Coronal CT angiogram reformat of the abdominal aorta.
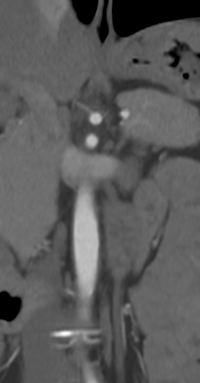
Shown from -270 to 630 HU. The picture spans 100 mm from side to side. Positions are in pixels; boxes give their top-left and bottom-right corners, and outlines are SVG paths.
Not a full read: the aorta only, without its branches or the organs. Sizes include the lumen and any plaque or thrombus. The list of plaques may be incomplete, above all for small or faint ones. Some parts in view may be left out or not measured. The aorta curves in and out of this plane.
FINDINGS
Abdominal aorta x1=70 y1=194 x2=100 y2=295: single lumen, without aneurysm or stenosis, only partly in this plane.
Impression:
No aneurysm, dissection or stenosis here.